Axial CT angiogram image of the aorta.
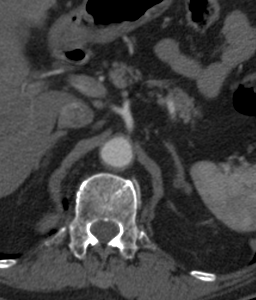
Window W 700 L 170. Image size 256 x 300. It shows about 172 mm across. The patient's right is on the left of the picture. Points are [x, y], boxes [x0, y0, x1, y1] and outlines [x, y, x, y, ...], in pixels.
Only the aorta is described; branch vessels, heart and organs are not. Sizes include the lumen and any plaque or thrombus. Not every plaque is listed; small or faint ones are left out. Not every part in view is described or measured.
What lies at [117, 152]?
Patent lumen of the aorta.
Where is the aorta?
[101, 136, 133, 168].
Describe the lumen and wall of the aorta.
Patent lumen: near 250 HU.
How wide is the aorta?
Measuring 22 by 22 mm.
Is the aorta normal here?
No aneurysm, dissection or stenosis.